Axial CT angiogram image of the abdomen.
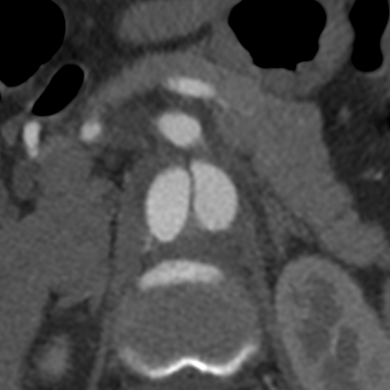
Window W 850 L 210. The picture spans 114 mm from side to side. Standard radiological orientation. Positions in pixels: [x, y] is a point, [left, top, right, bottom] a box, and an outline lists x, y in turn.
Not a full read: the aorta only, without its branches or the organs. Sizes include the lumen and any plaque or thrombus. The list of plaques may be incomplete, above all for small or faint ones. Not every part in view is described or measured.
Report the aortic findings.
Abdominal aorta: outline [192, 164, 211, 164, 230, 181, 234, 187, 232, 220, 225, 227, 203, 227, 189, 221, 172, 239, 158, 239, 148, 225, 148, 192, 162, 173]
- finding: dissected, with a true and a false lumen
- size: 28 x 20 mm
- true lumen: [169, 205], along the right wall, about 380 HU
- false lumen: outline [192, 164, 215, 166, 234, 187, 234, 213, 225, 227, 203, 227, 196, 218], along the left wall, near 350 HU